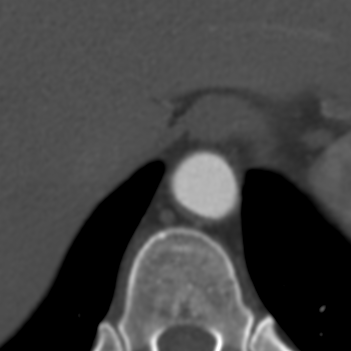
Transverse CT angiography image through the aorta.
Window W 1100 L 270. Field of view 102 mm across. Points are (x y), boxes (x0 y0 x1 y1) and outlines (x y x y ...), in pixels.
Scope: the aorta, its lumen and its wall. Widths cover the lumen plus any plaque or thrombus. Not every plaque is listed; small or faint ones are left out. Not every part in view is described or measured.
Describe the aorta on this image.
Aorta (173 152 236 218): not aneurysmal, dissected or narrowed, 20 x 18 mm. Contrast-filled lumen: near 500 HU.